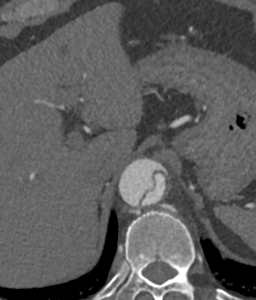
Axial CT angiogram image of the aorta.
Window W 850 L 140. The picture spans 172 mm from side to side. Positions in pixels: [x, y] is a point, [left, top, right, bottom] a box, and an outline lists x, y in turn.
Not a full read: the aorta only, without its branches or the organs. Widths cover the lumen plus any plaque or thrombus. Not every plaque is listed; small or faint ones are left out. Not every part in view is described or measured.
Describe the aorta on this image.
Aorta outline [138, 160, 154, 161, 163, 168, 162, 175, 164, 178, 164, 188, 162, 194, 158, 200, 149, 204, 131, 204, 124, 199, 120, 190, 120, 181, 124, 171, 129, 165]: dissection, measuring 32 by 30 mm. True lumen: [153, 196], on the left posterior side. False lumen: outline [138, 160, 153, 161, 161, 167, 151, 172, 151, 187, 144, 190, 137, 204, 131, 204, 124, 199, 121, 193, 120, 181, 127, 167], along the right anterior wall, near 280 HU.